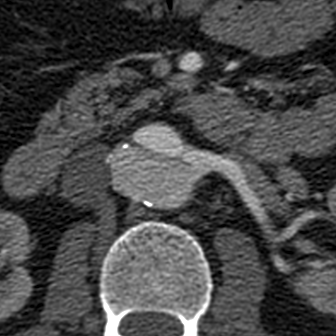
CT angiography of the abdomen, axial slice.
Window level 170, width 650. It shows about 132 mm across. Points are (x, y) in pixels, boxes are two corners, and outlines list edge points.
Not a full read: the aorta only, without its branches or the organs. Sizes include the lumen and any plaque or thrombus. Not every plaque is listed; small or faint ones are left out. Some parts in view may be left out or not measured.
FINDINGS
Abdominal aorta (107, 124)-(209, 213): dissection, 40 x 34 mm. True lumen: (157, 138), on the anterior side. False lumen: (177, 194), on the posterior side, about 190 HU. Non-calcified wall material: (129, 139), on the right anterior side; (186, 141), on the left anterior side; (197, 187), on the left posterior side. Calcified plaque: (125, 146), along the right anterior wall; (149, 204), along the posterior wall.
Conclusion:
Dissection of the abdominal aorta. Calcified plaque.